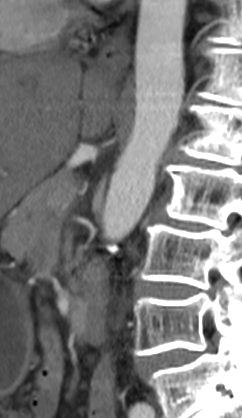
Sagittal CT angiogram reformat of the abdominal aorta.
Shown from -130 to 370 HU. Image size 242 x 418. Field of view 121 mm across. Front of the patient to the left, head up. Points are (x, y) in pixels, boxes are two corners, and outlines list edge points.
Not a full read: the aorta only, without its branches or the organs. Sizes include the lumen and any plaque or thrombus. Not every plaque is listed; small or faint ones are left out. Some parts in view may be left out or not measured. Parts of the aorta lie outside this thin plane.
Aorta:
Aorta from the descending thoracic part to the abdominal part outline (141, 0) (185, 0) (181, 33) (183, 95) (177, 124) (169, 135) (170, 139) (157, 165) (153, 191) (146, 207) (134, 227) (123, 237) (108, 239) (104, 237) (101, 214) (107, 201) (107, 193) (116, 163) (128, 142) (128, 136) (135, 122) (136, 41): single lumen, without aneurysm or stenosis, up to about 24 mm wide on this picture.
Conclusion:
No aneurysm, dissection or stenosis here.